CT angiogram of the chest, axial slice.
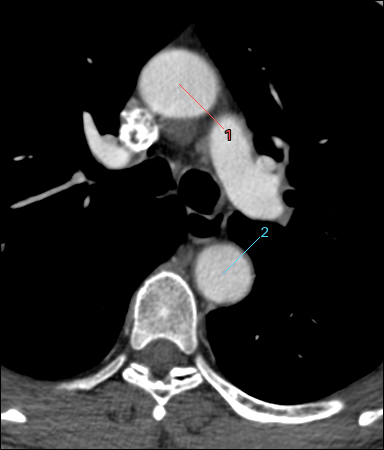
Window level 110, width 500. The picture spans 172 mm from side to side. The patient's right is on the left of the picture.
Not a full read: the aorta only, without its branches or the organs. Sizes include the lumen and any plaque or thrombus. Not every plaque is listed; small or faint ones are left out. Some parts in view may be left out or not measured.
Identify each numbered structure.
1. Contrast-filled lumen of the ascending aorta.
2. Contrast-filled lumen of the descending thoracic aorta.
No aneurysm, dissection or stenosis here.